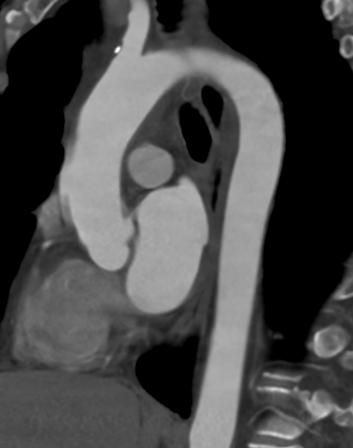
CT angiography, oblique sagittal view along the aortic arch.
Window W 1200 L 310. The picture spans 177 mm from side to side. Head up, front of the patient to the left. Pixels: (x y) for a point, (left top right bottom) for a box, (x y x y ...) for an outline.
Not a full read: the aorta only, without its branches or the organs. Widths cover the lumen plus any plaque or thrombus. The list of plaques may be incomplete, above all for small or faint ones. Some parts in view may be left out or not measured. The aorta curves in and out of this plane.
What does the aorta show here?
Aorta from the ascending part to the diaphragm: (59 40 283 447)
- finding: single lumen, without aneurysm or stenosis
- size: up to about 31 mm wide on this picture
- non-calcified plaque or thrombus: (147 50)
- wall calcification: (117 49)